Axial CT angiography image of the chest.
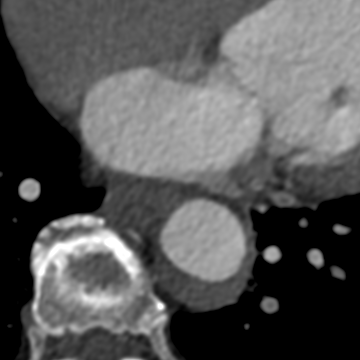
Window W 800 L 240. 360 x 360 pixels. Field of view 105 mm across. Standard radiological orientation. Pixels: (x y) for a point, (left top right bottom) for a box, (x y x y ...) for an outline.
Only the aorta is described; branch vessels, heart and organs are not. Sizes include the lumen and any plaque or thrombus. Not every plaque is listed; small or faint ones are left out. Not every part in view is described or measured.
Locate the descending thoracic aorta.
(160 199 254 307).
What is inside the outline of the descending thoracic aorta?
Contrast-filled lumen: outline (194 199 225 206 242 227 244 256 237 270 225 279 200 279 174 265 163 249 163 227 174 211), on the anterior side. Non-calcified plaque or thrombus: outline (247 233 254 242 254 264 244 286 228 302 216 307 193 307 181 302 165 286 160 254 200 280 217 282 238 270 247 249), along the posterior wall, about 70 HU.
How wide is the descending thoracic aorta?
Diameter about 30 mm.
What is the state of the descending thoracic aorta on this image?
Not aneurysmal, dissected or narrowed.